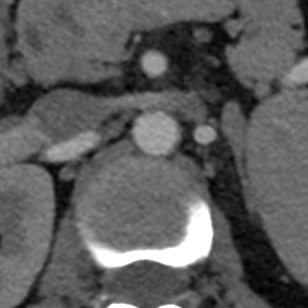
CT angiography of the abdomen, axial slice.
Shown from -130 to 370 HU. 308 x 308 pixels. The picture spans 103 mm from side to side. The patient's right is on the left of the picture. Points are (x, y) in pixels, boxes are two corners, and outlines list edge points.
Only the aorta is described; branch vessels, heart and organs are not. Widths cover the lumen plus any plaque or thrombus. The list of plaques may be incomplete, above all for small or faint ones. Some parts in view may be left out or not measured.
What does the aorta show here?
Abdominal aorta (135, 116)-(175, 153): no aneurysm, dissection or stenosis, about 13 mm across.